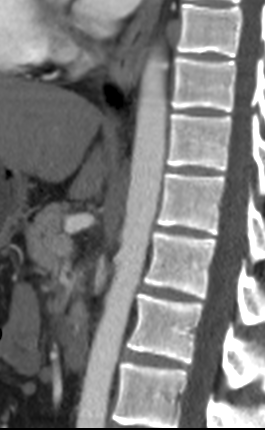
CT angiography of the abdomen, sagittal view.
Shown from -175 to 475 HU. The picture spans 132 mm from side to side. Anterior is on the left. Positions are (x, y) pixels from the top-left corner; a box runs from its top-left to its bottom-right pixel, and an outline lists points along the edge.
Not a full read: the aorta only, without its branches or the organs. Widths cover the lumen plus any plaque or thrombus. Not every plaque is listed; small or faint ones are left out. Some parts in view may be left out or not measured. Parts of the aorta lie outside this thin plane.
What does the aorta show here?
Aorta from the descending thoracic part to the abdominal part: outline (153, 57) (165, 64) (165, 69) (161, 70) (165, 105) (161, 186) (138, 284) (126, 315) (109, 382) (104, 427) (78, 427) (91, 350) (106, 310) (107, 295) (116, 274) (116, 256) (122, 246) (143, 77)
- finding: unremarkable
- size: up to about 16 mm wide on this picture